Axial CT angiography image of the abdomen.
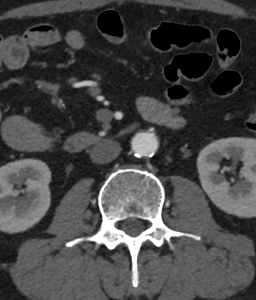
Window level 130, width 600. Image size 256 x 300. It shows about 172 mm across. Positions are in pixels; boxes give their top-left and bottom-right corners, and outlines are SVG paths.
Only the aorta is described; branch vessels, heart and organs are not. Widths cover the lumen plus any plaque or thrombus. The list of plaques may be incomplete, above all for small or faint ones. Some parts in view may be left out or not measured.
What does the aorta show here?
Abdominal aorta x1=133 y1=133 x2=156 y2=156: no aneurysm, dissection or stenosis, measuring 17 by 16 mm. Calcified plaque: (x=137, y=155), along the right posterior wall; (x=151, y=154), along the left posterior wall.